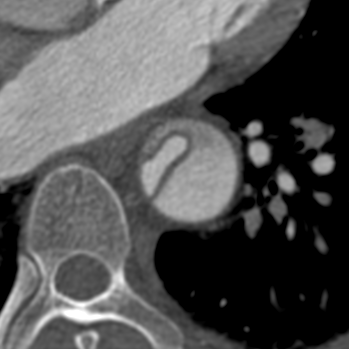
Axial CT angiogram image of the chest.
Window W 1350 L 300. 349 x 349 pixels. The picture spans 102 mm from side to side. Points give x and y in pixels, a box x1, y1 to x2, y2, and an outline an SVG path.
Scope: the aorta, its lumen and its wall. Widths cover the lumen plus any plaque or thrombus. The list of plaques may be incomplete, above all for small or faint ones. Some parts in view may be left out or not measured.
Aorta:
Descending thoracic aorta outline M168 120H201L212 125L226 136L238 157L233 195L210 220H170L142 192V148L151 132Z: dissection, diameter about 30 mm. True lumen: outline M178 133L187 136L190 145L162 175L155 197H147L140 185V159H150L167 136Z, on the right side, near 540 HU. False lumen: (x=200, y=185), near 480 HU.
IMPRESSION
Dissection of the descending thoracic aorta.